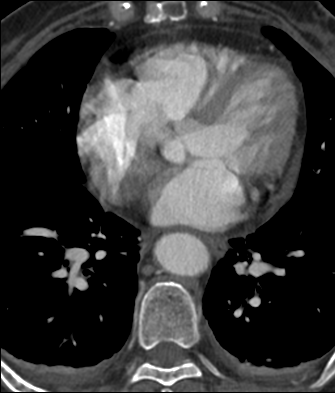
Transverse CT angiogram image through the chest.
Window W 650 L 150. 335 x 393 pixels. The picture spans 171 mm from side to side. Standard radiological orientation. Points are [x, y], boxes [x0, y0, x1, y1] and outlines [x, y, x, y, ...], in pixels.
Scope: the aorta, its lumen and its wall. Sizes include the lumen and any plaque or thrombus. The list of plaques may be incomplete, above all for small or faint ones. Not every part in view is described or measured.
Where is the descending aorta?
[155, 232, 209, 275].
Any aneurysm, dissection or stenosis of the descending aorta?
No aneurysm, dissection or stenosis.
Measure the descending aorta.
Short axis about 22 mm (oblique cut).
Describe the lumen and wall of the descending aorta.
Contrast-filled lumen: about 260 HU.